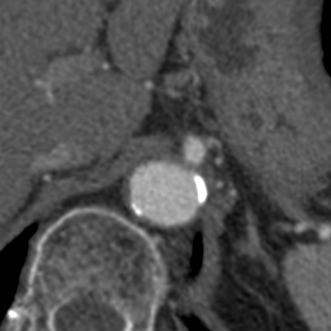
Axial CT angiogram image of the aorta.
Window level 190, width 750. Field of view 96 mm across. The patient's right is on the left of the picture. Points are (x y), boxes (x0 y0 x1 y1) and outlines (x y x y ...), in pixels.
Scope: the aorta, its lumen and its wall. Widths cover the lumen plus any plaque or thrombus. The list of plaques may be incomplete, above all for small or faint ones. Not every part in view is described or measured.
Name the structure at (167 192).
Contrast-filled lumen of the aorta.
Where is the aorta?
(126 163 208 224).
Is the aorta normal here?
No aneurysm, dissection or stenosis.
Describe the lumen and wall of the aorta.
Contrast-filled lumen: about 300 HU. Calcified plaque: (138 211), along the right wall; (202 193), along the left wall.
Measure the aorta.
Short axis about 18 mm (oblique cut).